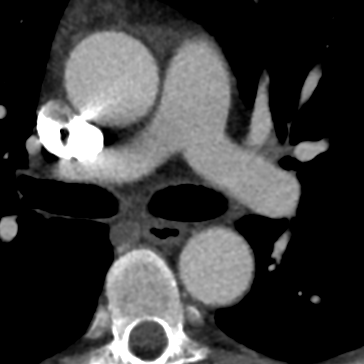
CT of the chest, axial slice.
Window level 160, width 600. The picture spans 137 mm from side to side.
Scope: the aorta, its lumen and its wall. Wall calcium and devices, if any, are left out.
The image passes through the ascending aorta and descending aorta.
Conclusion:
This is an arterial-phase CT angiogram. Attenuation in the aorta is near 250 HU. Normal aorta.